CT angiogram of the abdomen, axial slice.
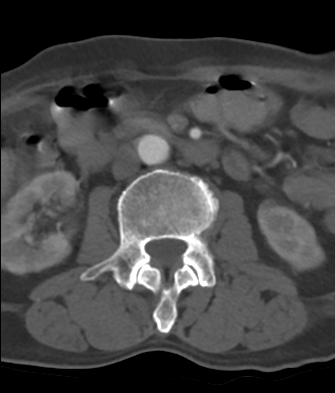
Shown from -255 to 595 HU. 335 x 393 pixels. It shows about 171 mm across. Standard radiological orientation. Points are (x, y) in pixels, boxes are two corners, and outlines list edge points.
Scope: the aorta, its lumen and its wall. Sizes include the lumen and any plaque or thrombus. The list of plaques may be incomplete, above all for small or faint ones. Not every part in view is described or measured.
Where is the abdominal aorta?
(139, 135)-(167, 163).
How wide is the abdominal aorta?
About 15 mm across.
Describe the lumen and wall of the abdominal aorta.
Lumen: about 320 HU.
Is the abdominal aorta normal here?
No aneurysm, dissection or stenosis.